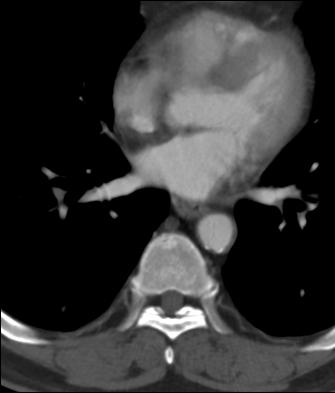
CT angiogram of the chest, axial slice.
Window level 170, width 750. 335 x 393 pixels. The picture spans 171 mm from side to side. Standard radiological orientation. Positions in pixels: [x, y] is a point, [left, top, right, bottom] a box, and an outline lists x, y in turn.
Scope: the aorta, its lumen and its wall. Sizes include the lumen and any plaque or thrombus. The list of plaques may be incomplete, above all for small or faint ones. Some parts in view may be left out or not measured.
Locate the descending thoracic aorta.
Outline [211, 211, 225, 212, 232, 217, 236, 225, 235, 240, 221, 252, 205, 248, 197, 236, 198, 221].
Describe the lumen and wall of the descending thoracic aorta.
Patent lumen: outline [210, 215, 223, 215, 230, 221, 231, 236, 225, 247, 210, 248, 203, 243, 200, 237, 199, 224]. Non-calcified plaque or thrombus: [234, 232], along the left wall, about 40 HU.
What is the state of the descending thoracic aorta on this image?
Not aneurysmal, dissected or narrowed.
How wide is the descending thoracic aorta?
Measuring 22 by 20 mm.